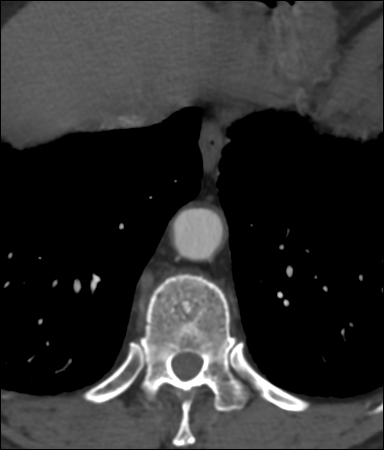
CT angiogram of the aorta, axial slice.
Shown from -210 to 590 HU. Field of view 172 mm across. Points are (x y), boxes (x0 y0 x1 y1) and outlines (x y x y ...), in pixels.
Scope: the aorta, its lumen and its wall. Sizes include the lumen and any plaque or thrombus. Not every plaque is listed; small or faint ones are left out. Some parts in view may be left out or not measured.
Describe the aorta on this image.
Aorta (171 203 224 258): single lumen, without aneurysm or stenosis, 26 x 23 mm. Non-calcified wall material: outline (192 203 208 203 214 206 217 212 202 207 187 209), on the anterior side.